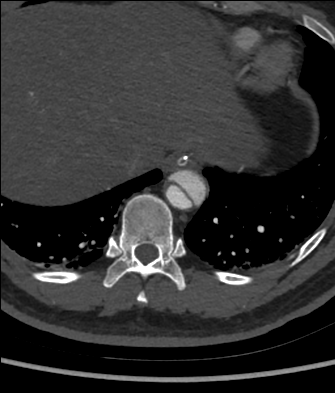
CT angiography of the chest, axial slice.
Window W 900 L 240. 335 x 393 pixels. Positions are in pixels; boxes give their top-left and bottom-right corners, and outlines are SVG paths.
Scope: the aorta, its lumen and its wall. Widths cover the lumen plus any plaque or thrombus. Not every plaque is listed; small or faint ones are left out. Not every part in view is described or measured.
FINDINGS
Descending aorta x1=162 y1=170 x2=205 y2=209: dissection. True lumen: (x=177, y=197), on the right posterior side. False lumen: outline M182 170H187L195 174L205 186L203 190L205 194L199 203H195L178 182L169 178L172 174L181 172Z, along the left anterior wall, near 350 HU. Non-calcified plaque or thrombus: (x=165, y=186), on the right side.
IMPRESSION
Dissection of the descending aorta.